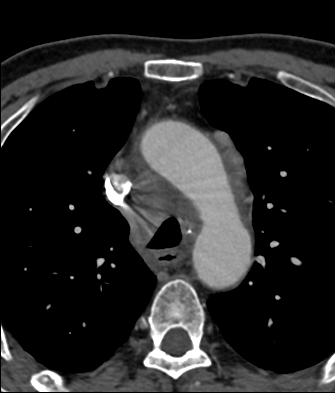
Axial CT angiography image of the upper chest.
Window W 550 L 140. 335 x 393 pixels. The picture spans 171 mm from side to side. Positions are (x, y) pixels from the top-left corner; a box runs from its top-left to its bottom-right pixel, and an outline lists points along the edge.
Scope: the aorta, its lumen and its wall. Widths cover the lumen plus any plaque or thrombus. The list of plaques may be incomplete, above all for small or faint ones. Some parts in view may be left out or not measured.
Aorta:
Aortic arch outline (164, 122) (181, 123) (197, 131) (214, 147) (219, 156) (237, 217) (249, 237) (249, 261) (241, 274) (228, 285) (210, 285) (199, 275) (194, 261) (194, 249) (204, 224) (200, 217) (200, 211) (195, 202) (173, 182) (154, 169) (143, 154) (145, 134) (156, 124): single lumen, without aneurysm or stenosis, seen along its length, about 28 mm in width.
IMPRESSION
No aneurysm, dissection or stenosis here.